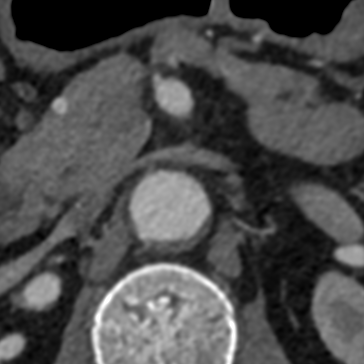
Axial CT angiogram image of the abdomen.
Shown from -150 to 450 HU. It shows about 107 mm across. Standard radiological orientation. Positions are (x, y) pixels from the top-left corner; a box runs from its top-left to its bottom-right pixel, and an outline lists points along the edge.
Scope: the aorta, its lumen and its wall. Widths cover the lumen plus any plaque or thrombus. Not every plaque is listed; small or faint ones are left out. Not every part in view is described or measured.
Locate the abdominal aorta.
(131, 174)-(208, 239).
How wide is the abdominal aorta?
Measuring 23 by 19 mm.
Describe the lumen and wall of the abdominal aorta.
Contrast-filled lumen: about 240 HU.
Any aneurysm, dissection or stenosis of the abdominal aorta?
Single lumen, without aneurysm or stenosis.